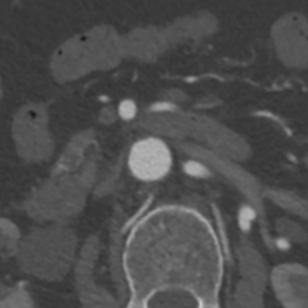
Axial CT angiography image of the abdomen.
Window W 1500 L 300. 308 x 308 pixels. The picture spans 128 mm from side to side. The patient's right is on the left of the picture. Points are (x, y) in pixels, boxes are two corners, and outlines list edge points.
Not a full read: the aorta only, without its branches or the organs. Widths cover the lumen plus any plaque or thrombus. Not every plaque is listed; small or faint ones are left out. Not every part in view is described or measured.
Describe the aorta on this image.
Abdominal aorta (129, 137)-(170, 180): not aneurysmal, dissected or narrowed, about 18 mm across.